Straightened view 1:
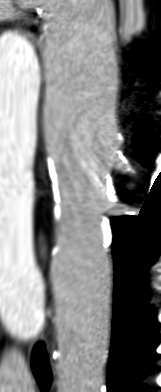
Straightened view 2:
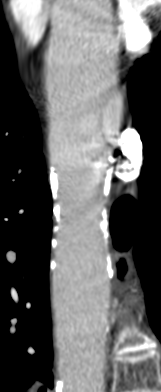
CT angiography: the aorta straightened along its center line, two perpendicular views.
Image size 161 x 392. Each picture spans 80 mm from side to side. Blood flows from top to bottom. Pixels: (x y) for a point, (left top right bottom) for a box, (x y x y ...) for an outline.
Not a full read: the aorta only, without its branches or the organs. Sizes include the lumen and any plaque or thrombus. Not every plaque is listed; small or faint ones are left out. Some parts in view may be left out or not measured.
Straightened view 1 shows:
Aorta from the ascending part to the descending thoracic part outline (19 0 110 0 113 9 114 117 125 140 118 148 132 169 121 161 121 169 109 174 120 210 105 217 111 241 104 391 58 391 50 269 58 235 44 134 45 20): slightly wide in the ascending part (borderline), with no dissection or stenosis, greatest width here about 36 mm. Calcified plaque: (52 173); (55 250); (107 239); (110 192); (120 137); (122 157).
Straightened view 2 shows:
Aorta from the ascending part to the descending thoracic part outline (53 0 109 0 117 29 114 89 122 105 121 131 111 150 115 153 113 171 104 204 113 270 106 317 110 321 104 355 107 367 102 371 105 391 53 391 57 357 51 267 55 202 50 186 45 59): borderline calibre in the ascending part; not dissected or narrowed, greatest width here about 36 mm. Calcified plaque: (54 184); (104 225); (107 186).
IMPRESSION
Borderline calibre of the ascending aorta. Atherosclerosis, with aortic wall calcification.